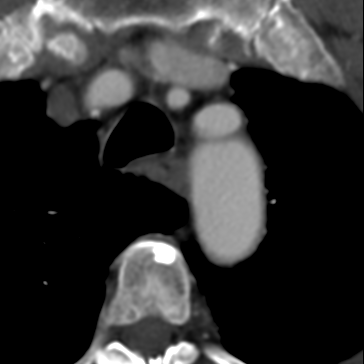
Transverse CT angiogram image through the upper chest.
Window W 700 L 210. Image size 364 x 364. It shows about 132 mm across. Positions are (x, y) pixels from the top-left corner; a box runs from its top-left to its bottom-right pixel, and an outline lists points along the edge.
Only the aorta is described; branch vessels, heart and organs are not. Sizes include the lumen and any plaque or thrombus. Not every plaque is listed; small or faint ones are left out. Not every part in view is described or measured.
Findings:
Aortic arch (193, 137)-(260, 258): no aneurysm, dissection or stenosis, seen along its length, about 24 mm in width.
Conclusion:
No aneurysm, dissection or stenosis here.